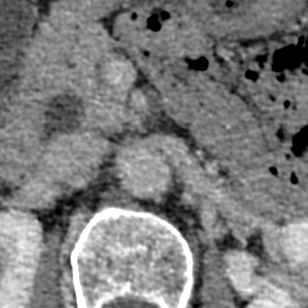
Axial CT image of the abdomen.
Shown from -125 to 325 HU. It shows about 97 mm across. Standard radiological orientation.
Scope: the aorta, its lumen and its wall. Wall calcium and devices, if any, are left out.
The image passes through the abdominal aorta.
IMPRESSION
Venous phase. The aortic blood measures about 160 HU. No aneurysm or dissection.